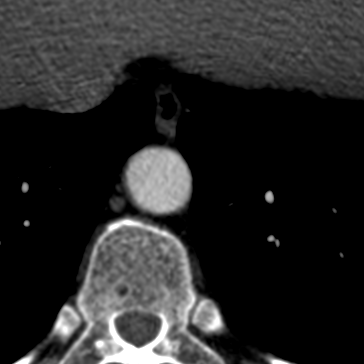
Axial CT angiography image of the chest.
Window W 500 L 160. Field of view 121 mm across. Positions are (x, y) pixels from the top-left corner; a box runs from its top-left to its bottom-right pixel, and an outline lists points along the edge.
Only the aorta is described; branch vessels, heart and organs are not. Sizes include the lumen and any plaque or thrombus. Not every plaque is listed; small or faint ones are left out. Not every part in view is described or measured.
Findings:
Descending aorta outline (146, 149) (171, 151) (187, 169) (187, 198) (175, 210) (152, 212) (142, 208) (128, 186) (130, 163): unremarkable, measuring 22 by 20 mm.
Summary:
Normal aorta here.